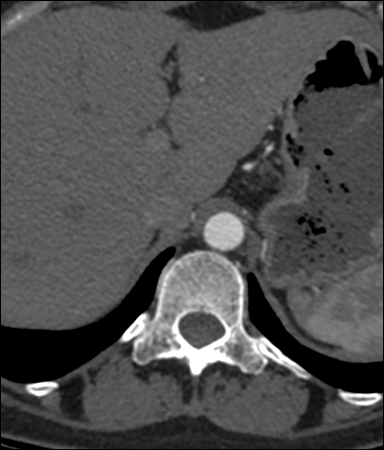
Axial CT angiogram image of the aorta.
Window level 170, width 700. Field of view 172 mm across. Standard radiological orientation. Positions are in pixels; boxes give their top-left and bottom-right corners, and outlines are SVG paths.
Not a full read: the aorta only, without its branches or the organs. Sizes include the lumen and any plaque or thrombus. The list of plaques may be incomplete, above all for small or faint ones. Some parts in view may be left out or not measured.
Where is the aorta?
x1=206 y1=213 x2=242 y2=248.
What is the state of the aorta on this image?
Not aneurysmal, dissected or narrowed.
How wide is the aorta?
About 17 mm across.
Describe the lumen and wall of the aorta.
Patent lumen: near 330 HU.